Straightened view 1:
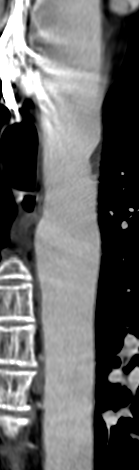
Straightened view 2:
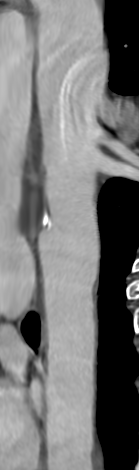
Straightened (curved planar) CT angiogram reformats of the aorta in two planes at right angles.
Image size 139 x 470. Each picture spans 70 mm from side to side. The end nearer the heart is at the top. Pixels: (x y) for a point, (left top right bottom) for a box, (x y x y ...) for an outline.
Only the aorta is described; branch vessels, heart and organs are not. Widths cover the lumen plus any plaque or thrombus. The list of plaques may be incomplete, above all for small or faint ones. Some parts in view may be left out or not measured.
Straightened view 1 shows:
Aorta from the ascending part to the descending thoracic part (34 0 105 469): single lumen, without aneurysm or stenosis, greatest width here about 34 mm. Non-calcified plaque or thrombus: outline (97 146 101 149 97 159 99 161 97 170 100 173 98 175 92 173 89 158).
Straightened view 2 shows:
Aorta from the ascending part to the descending thoracic part (34 0 106 469): not aneurysmal, dissected or narrowed, greatest width here about 34 mm. Calcified plaque: (45 220).
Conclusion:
No aneurysm, dissection or stenosis here. Atherosclerosis, with calcified and non-calcified wall material.